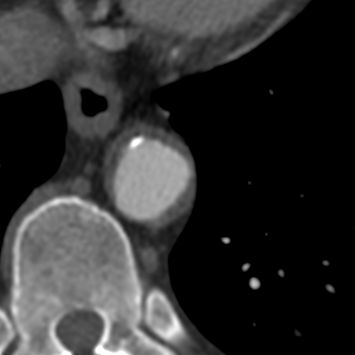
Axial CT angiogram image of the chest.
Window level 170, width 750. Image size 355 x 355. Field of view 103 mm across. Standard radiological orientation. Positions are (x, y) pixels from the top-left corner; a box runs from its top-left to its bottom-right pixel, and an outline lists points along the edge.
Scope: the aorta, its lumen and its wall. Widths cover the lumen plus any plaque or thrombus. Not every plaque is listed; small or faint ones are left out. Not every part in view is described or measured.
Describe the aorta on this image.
Descending aorta (107, 130)-(193, 223): single lumen, without aneurysm or stenosis, measuring 28 by 24 mm. Contrast-filled lumen: outline (144, 139) (174, 148) (189, 166) (189, 185) (182, 197) (153, 219) (140, 219) (126, 212) (118, 204) (114, 189) (118, 153) (138, 146). Non-calcified wall material: (112, 164), on the right side; (152, 135), on the anterior side; (177, 209), on the left posterior side. Wall calcification: (135, 142), on the right anterior side.